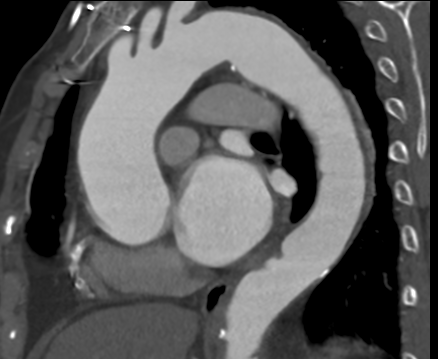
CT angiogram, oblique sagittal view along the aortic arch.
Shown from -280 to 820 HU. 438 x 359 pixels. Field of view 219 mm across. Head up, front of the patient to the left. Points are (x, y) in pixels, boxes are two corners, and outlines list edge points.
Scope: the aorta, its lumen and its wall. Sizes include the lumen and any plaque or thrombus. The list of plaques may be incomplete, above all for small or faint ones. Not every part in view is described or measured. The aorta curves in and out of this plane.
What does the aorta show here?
[{"segment": "aorta from the ascending part to the descending thoracic part", "location": "(79, 11)-(364, 358)", "finding": "borderline calibre in the ascending part; not dissected or narrowed", "size": "greatest width here about 37 mm", "non-calcified plaque or thrombus": "outline (270, 240) (282, 241) (281, 256) (278, 258) (271, 256) (262, 267) (245, 272) (243, 263) (252, 259) (255, 252) (264, 248) (263, 244), about 60 HU", "wall calcification": "(223, 333); (325, 271)"}]